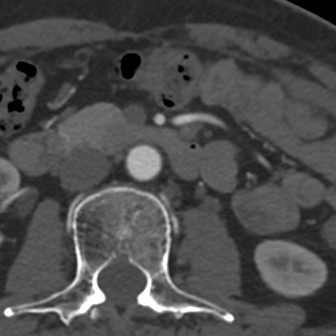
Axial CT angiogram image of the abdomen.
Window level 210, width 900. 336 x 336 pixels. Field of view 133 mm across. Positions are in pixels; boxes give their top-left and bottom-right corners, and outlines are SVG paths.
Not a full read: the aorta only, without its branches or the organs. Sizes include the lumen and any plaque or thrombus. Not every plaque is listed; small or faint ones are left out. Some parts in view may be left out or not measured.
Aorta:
Abdominal aorta outline M140 147L150 148L159 159L157 171L148 178L135 176L128 166L131 152Z: no aneurysm, dissection or stenosis, 13 x 12 mm.
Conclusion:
No aneurysm, dissection or stenosis here.